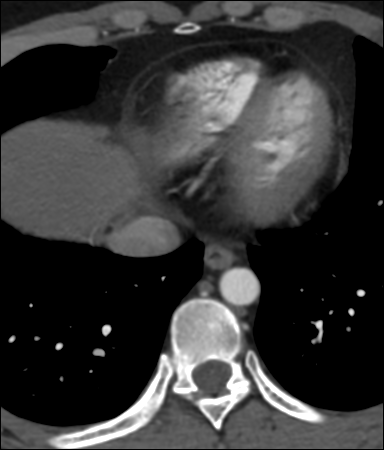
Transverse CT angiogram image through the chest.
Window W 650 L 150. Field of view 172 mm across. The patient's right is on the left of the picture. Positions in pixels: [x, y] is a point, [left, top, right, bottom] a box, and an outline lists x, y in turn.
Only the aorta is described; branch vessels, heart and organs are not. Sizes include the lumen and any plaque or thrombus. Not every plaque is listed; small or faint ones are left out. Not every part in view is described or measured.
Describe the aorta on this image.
[{"segment": "descending aorta", "location": "outline [234, 269, 248, 270, 257, 282, 257, 293, 247, 303, 231, 302, 222, 293, 222, 278]", "finding": "unremarkable", "size": "17 x 16 mm", "contrast-filled lumen": "about 310 HU"}]